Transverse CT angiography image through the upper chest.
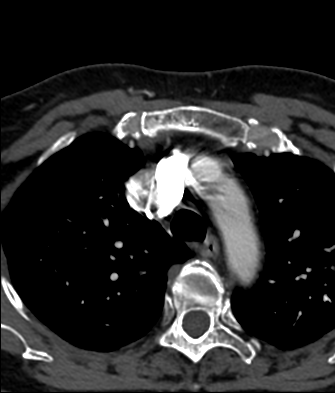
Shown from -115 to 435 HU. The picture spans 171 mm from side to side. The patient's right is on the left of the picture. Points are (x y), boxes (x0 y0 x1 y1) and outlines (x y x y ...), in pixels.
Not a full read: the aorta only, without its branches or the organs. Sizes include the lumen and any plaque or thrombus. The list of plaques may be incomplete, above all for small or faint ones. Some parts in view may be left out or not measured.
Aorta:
Aortic arch outline (191 156 213 156 222 161 223 171 233 179 245 199 249 221 256 237 257 249 256 265 248 279 242 279 229 263 223 232 217 222 214 210 194 189 186 184 183 178 182 165): single lumen, without aneurysm or stenosis, cut lengthwise, about 19 mm wide. Lumen: about 230 HU.
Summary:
No aneurysm, dissection or stenosis here.